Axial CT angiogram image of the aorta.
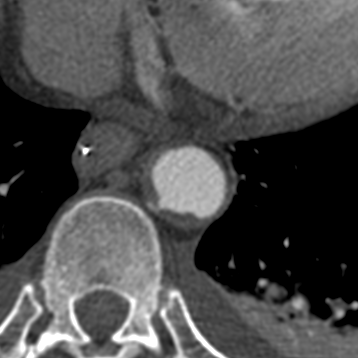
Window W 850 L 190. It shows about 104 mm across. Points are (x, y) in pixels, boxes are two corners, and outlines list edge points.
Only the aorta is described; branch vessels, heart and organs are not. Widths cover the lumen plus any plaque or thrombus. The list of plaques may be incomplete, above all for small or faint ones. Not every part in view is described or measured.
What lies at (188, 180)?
Patent lumen of the aorta.
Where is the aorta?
(152, 148)-(222, 220).
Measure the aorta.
About 21 mm across.
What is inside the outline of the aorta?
Patent lumen: near 350 HU. Non-calcified plaque or thrombus: (185, 216), on the posterior side.
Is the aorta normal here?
Not aneurysmal, dissected or narrowed.